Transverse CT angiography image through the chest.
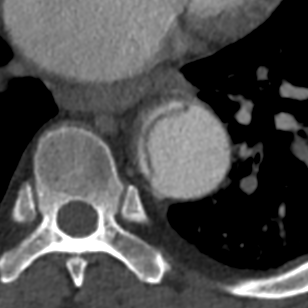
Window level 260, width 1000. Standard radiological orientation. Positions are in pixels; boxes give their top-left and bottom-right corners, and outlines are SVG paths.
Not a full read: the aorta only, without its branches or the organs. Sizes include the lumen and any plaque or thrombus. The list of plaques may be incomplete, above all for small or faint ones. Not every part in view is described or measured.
Aorta:
Descending aorta x1=138 y1=93 x2=229 y2=199: dissection. True lumen: outline M140 140L148 144L145 148L148 178L140 172Z, on the right side; outline M169 100H183L184 103L149 142L148 134L154 123L144 129L142 117Z, on the right anterior side. False lumen: outline M191 98L199 102L223 128L229 144V167L223 179L199 197H157L150 184L148 146L180 108L188 109L187 103Z, about 390 HU.
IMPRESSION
Dissection of the descending aorta.